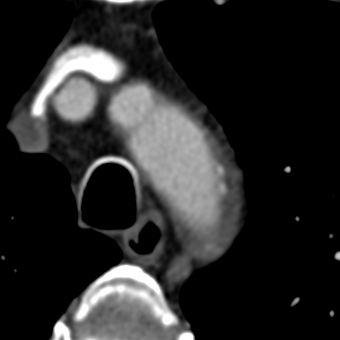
Axial CT angiogram image of the upper chest.
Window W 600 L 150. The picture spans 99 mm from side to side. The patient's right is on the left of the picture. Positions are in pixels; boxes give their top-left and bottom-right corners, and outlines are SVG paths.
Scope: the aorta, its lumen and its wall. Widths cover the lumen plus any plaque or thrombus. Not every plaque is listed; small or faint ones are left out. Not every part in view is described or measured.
Aorta:
Aortic arch outline M141 95H151L160 104L174 106L183 113L202 132L209 153L223 164L232 215L217 246H195L180 231V212L166 194L164 180L134 155L132 141L139 132L136 100Z: not aneurysmal, dissected or narrowed, seen along its length, about 18 mm in width. Contrast-filled lumen: outline M141 95H151L157 106H174L202 132L210 156L207 163L214 167V186L219 191L212 223L201 225L185 218V213L166 194L168 182L134 155L132 141L141 123L136 118V100Z. Non-calcified wall material: outline M226 195L232 199V215L223 240L217 246H195L180 231V223L184 222L197 235H213L219 225L221 199Z, near 40 HU.
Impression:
No aneurysm, dissection or stenosis here. Atherosclerosis, with non-calcified plaque or thrombus.